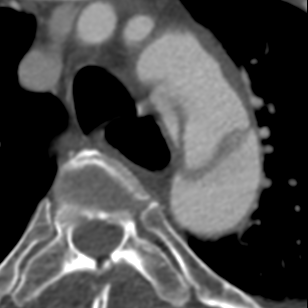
Transverse CT angiogram image through the upper chest.
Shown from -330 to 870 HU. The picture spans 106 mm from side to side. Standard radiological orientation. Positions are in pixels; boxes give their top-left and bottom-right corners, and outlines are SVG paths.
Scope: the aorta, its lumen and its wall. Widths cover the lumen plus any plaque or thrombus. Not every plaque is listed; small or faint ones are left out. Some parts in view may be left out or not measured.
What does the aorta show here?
Aortic arch x1=140 y1=29 x2=260 y2=233: dissection, with two lumens, seen along its length, about 27 mm in width. True lumen: outline M166 29L189 31L198 40L219 63L223 77L237 92L248 115L243 129L229 144L221 145L213 159L190 167L183 166V141L179 138L173 142L162 114L150 100L154 86L140 79V69L152 43Z. False lumen: outline M246 125L256 133L260 158V184L256 188L254 206L233 227L221 233H197L183 227L175 220L170 208L173 177L191 166H195L197 172L205 170V164L217 158Z, about 430 HU.